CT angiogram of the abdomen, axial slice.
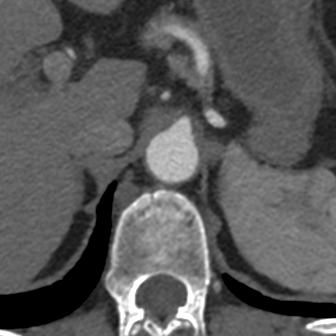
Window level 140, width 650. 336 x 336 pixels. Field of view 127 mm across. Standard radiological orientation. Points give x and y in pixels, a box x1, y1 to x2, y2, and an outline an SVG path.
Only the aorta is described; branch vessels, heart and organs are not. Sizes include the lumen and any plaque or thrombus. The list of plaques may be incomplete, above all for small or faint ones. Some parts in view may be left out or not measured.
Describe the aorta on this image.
Abdominal aorta: x1=148 y1=132 x2=196 y2=180
- finding: single lumen, without aneurysm or stenosis
- size: measuring 19 by 18 mm